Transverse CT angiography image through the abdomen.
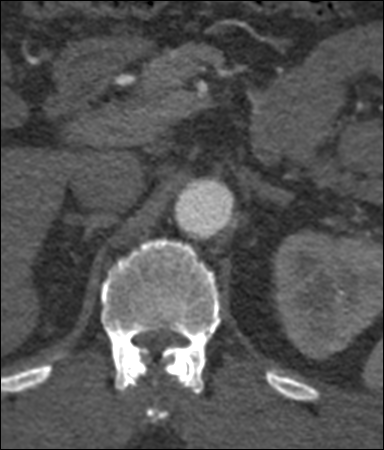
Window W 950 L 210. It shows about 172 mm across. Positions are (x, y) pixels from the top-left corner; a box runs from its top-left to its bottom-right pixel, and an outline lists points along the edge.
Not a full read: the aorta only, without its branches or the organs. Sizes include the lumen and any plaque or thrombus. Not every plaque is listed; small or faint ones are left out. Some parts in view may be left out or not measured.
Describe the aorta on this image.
Abdominal aorta (176, 180)-(231, 237): mildly dilated, about 26 mm across.